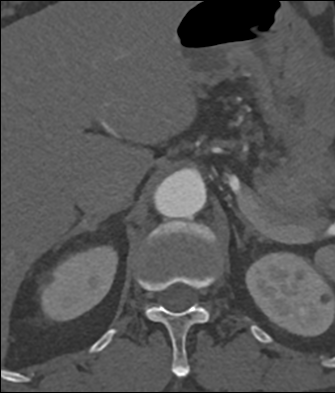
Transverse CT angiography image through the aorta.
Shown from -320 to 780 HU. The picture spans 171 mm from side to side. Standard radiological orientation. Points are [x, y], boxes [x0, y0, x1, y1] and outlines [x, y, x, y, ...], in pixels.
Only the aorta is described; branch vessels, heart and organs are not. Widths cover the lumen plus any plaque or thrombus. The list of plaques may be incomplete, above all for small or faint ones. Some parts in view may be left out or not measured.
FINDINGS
Aorta [155, 170, 205, 216]: single lumen, without aneurysm or stenosis, about 25 mm across.
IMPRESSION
No aneurysm, dissection or stenosis here.